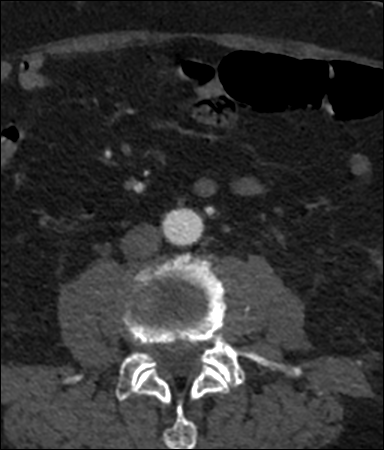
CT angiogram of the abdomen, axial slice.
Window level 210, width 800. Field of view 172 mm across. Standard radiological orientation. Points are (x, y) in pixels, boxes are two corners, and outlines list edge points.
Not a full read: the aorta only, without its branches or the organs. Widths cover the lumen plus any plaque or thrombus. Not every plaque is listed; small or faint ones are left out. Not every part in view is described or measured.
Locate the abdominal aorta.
(164, 210)-(201, 243).
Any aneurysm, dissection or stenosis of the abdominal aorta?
No aneurysm, dissection or stenosis.
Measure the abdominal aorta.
Measuring 17 by 15 mm.
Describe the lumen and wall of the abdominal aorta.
Lumen: about 350 HU.